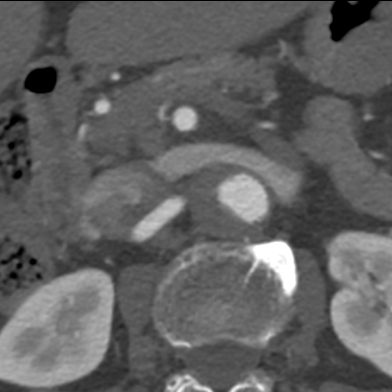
Axial CT angiogram image of the abdomen.
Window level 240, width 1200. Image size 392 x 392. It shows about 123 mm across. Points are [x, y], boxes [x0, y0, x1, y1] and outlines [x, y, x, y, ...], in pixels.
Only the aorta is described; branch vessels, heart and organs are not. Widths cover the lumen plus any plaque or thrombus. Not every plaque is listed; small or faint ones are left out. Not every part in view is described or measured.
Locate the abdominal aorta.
Outline [235, 173, 249, 173, 265, 187, 267, 215, 260, 222, 243, 224, 223, 235, 208, 232, 185, 209, 185, 199, 204, 182].
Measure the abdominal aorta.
Measuring 26 by 18 mm.
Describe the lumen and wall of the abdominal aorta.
True lumen: [248, 205], along the left wall, about 520 HU. False lumen: outline [215, 178, 222, 181, 216, 187, 220, 204, 216, 211, 224, 208, 228, 215, 241, 221, 235, 230, 223, 235, 204, 230, 191, 211, 195, 191], on the right posterior side, near 70 HU.
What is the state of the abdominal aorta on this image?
Dissection, with two lumens.